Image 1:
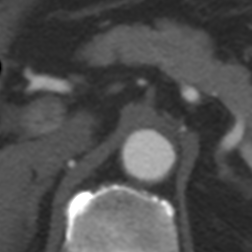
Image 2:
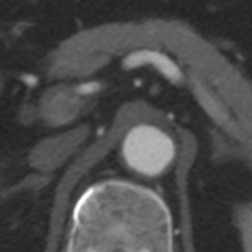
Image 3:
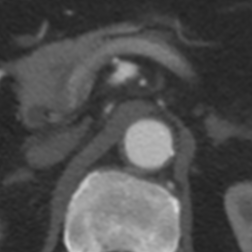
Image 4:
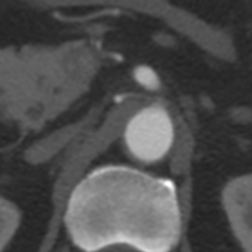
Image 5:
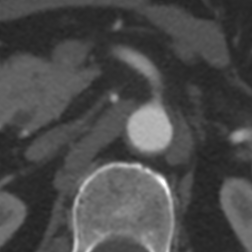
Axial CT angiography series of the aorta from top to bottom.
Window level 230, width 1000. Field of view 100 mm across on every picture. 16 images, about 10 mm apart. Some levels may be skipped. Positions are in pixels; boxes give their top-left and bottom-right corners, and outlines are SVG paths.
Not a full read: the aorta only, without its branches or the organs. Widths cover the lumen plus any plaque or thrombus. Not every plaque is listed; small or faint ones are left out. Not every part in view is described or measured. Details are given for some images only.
Image 2. Aorta x1=119 y1=124 x2=176 y2=177: not aneurysmal, dissected or narrowed, measuring 23 by 21 mm. Lumen: (x=148, y=150). Non-calcified plaque or thrombus: (x=134, y=172), on the right posterior side.
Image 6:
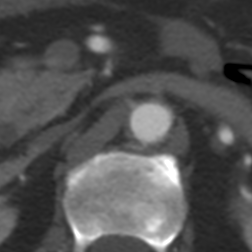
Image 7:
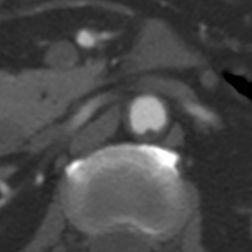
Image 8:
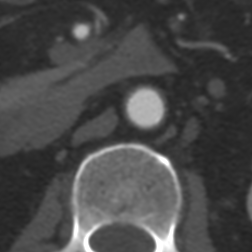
Image 8. Abdominal aorta x1=128 y1=89 x2=162 y2=127: not aneurysmal, dissected or narrowed, about 15 mm across.
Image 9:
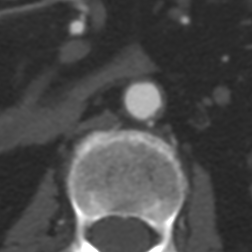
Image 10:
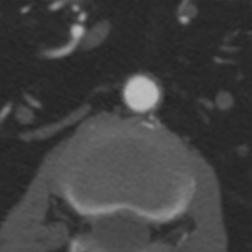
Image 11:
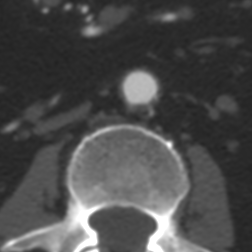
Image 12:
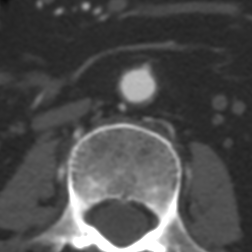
Image 11. Abdominal aorta x1=123 y1=72 x2=155 y2=103: single lumen, without aneurysm or stenosis, about 13 mm across.
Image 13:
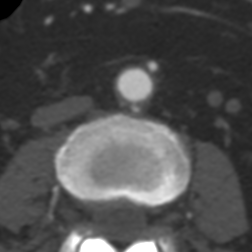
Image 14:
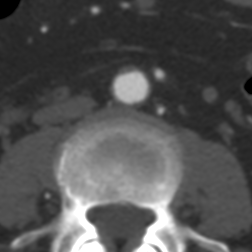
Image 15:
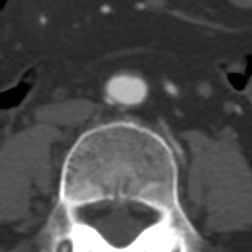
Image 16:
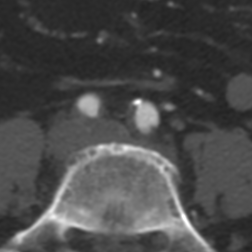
Image 13. Abdominal aorta x1=118 y1=69 x2=150 y2=100: single lumen, without aneurysm or stenosis, about 13 mm across.
Impression:
No aneurysm, dissection or stenosis on these images. Atherosclerosis, with calcified plaque and non-calcified plaque or thrombus.